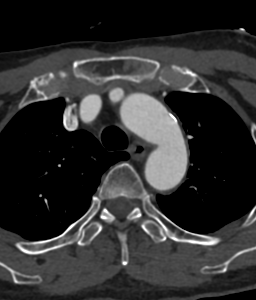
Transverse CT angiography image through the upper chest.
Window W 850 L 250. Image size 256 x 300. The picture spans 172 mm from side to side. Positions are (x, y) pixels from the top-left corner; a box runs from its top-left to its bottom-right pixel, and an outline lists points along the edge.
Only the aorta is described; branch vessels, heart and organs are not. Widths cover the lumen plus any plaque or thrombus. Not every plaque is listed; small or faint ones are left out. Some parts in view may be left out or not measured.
Aorta:
Aortic arch outline (131, 93) (144, 93) (160, 102) (167, 110) (167, 114) (172, 123) (181, 132) (187, 154) (186, 168) (180, 181) (171, 188) (159, 190) (153, 187) (145, 177) (147, 159) (156, 148) (156, 145) (148, 142) (128, 129) (121, 120) (121, 98): no aneurysm, dissection or stenosis, cut lengthwise, about 27 mm wide. Contrast-filled lumen: about 410 HU.
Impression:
No aneurysm, dissection or stenosis here.